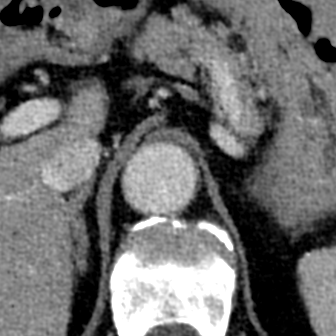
Transverse CT image through the aorta.
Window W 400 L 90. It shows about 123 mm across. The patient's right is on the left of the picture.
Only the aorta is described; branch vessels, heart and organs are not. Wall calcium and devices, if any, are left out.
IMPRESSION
Venous phase. Attenuation in the aorta is near 180 HU. No significant aortic disease.